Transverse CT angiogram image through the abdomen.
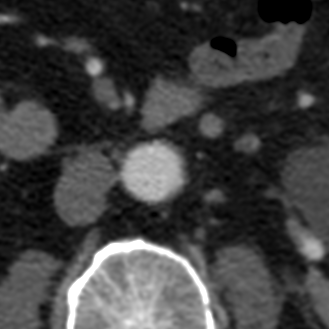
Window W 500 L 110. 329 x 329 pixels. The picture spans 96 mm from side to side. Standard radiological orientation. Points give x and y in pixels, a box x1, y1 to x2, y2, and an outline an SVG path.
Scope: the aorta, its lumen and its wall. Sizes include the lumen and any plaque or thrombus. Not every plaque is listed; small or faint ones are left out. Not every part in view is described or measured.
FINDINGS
Abdominal aorta x1=123 y1=141 x2=184 y2=202: single lumen, without aneurysm or stenosis, 18 x 18 mm. Lumen: (x=151, y=171), near 210 HU.
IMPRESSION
No aneurysm, dissection or stenosis here.